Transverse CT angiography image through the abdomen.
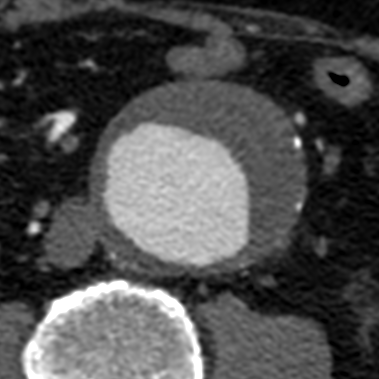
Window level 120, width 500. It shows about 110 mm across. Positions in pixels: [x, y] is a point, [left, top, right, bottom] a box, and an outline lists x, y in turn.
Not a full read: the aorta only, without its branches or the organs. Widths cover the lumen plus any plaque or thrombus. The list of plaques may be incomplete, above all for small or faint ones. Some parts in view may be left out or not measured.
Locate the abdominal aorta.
[97, 82, 310, 270].
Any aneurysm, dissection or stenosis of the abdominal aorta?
Aneurysmal dilatation.
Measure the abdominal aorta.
Measuring 66 by 55 mm.
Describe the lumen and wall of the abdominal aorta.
Patent lumen: outline [143, 124, 178, 128, 213, 140, 239, 166, 245, 181, 248, 214, 245, 242, 233, 254, 210, 263, 185, 263, 180, 258, 172, 261, 139, 247, 113, 221, 104, 195, 111, 177, 108, 157, 123, 135, 130, 135], on the right posterior side. Non-calcified plaque or thrombus: [272, 151], around most of the circumference, near 40 HU.